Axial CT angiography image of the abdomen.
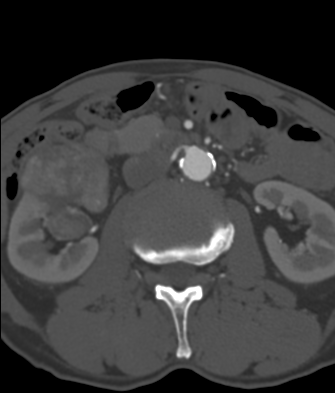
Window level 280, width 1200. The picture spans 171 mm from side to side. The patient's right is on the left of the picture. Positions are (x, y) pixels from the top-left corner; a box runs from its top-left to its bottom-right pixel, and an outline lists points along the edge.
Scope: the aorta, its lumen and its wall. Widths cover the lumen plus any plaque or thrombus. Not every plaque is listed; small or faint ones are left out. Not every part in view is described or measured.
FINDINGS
Abdominal aorta (176, 144)-(214, 181): single lumen, without aneurysm or stenosis, diameter about 19 mm. Contrast-filled lumen: (196, 166). Calcified plaque: (180, 162), on the right side; (210, 155), on the left side.
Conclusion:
No aneurysm, dissection or stenosis here. Atherosclerosis, with aortic wall calcification.